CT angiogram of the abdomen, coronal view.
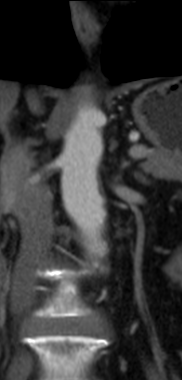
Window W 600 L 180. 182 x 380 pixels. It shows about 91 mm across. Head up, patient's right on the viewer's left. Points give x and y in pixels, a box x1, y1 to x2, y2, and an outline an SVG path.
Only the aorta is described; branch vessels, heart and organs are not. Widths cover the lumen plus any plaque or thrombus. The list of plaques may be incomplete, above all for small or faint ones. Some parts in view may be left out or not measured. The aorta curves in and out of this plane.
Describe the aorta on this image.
Abdominal aorta: x1=61 y1=107 x2=103 y2=260
- finding: no aneurysm, dissection or stenosis
- size: cut off-center by this plane